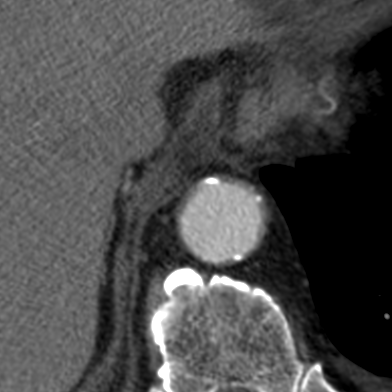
Transverse CT angiography image through the aorta.
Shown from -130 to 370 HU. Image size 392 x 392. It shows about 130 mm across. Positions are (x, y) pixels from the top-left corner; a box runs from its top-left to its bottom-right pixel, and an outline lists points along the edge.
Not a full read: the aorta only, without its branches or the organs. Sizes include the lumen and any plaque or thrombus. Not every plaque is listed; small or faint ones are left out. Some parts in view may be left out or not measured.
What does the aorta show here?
Aorta (180, 176)-(260, 262): no aneurysm, dissection or stenosis, 29 x 27 mm. Wall calcification: (211, 180), along the anterior wall; (237, 257), on the left posterior side.